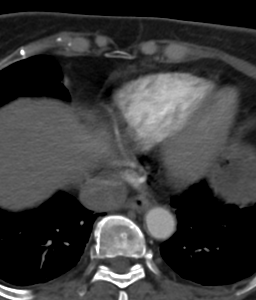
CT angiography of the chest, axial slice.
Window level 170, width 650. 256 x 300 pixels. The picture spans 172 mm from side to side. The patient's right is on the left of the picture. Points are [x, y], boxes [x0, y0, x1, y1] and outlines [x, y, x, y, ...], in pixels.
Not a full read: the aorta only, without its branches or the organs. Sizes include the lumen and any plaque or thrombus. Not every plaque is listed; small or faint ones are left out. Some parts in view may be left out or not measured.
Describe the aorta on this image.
Descending aorta: [143, 205, 177, 239]
- finding: no aneurysm, dissection or stenosis
- size: diameter about 24 mm
- contrast-filled lumen: [160, 223]
- non-calcified plaque or thrombus: [145, 225], along the right wall; [172, 213], along the left anterior wall